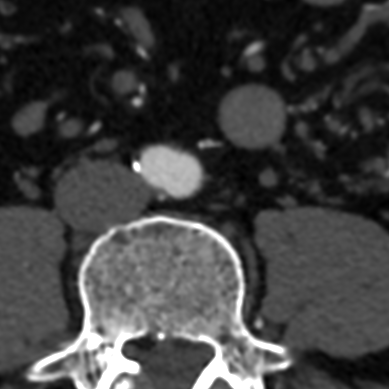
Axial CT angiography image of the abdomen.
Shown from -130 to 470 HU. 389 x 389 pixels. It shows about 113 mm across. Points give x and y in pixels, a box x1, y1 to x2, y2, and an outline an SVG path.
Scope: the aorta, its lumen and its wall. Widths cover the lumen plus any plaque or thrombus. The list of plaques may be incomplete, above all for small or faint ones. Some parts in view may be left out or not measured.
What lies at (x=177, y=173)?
Patent lumen of the abdominal aorta.
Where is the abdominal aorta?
x1=137 y1=147 x2=200 y2=194.
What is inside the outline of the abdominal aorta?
Patent lumen: about 300 HU. Wall calcification: (x=137, y=166), on the right side.
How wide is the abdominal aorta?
Short axis about 13 mm, close to where it divides.
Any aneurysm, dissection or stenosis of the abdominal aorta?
No aneurysm, dissection or stenosis.